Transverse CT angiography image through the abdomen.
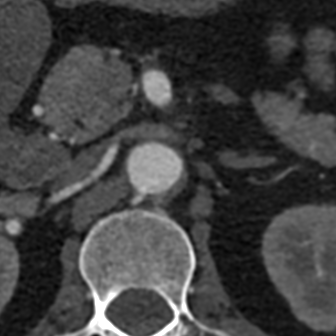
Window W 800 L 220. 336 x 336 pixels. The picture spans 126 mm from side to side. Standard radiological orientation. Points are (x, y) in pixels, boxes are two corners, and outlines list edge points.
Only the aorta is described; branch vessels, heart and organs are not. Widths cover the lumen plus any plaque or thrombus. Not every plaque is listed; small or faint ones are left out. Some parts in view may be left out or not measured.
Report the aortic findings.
Abdominal aorta: (128, 143)-(186, 199)
- finding: no aneurysm, dissection or stenosis
- size: 23 x 20 mm
- non-calcified plaque or thrombus: (174, 189), along the left posterior wall